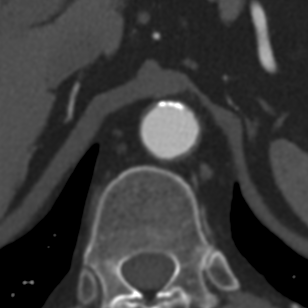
Axial CT angiogram image of the aorta.
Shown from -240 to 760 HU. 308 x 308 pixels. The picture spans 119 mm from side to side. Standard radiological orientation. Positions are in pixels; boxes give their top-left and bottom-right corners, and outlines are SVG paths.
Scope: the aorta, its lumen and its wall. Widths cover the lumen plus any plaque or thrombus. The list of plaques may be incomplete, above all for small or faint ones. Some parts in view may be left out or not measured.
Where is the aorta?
x1=141 y1=101 x2=199 y2=159.
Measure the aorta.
24 x 23 mm.
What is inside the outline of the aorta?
Contrast-filled lumen: about 450 HU. Wall calcification: (x=177, y=105), on the anterior side.
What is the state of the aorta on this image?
No aneurysm, dissection or stenosis.